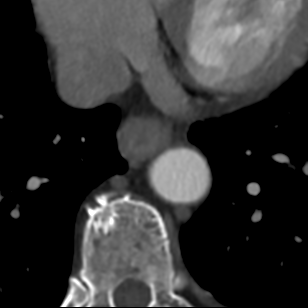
CT angiogram of the chest, axial slice.
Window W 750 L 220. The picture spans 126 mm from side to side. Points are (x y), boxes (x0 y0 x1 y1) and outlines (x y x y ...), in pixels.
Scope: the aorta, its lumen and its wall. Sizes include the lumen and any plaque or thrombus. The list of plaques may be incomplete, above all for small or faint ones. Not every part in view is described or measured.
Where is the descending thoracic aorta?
Outline (176 150 196 154 206 170 204 189 187 202 174 202 164 197 152 180 154 165 164 155).
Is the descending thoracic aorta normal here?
Single lumen, without aneurysm or stenosis.
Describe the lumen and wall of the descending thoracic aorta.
Patent lumen: about 350 HU.
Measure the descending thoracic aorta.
22 x 22 mm.